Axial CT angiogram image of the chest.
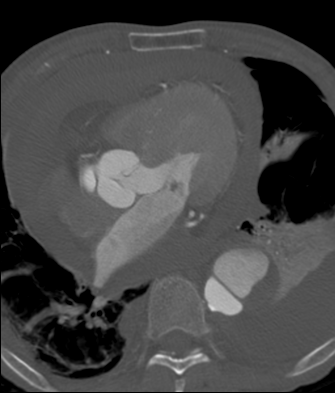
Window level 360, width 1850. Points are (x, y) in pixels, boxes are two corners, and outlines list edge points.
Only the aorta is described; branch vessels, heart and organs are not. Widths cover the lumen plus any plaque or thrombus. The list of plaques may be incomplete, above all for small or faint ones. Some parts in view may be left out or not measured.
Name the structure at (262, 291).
Non-calcified wall material in the descending thoracic aorta.
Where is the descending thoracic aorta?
Outline (238, 244) (252, 245) (260, 249) (271, 260) (277, 274) (274, 290) (264, 302) (254, 307) (243, 308) (234, 315) (212, 312) (208, 308) (207, 300) (204, 296) (204, 287) (207, 279) (214, 272) (214, 264) (219, 255) (225, 249).
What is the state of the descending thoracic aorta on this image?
Dissection.
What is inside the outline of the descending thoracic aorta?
True lumen: (220, 298), along the right posterior wall, near 700 HU. False lumen: (240, 269), on the anterior side, about 440 HU. Non-calcified wall material: (242, 246), on the anterior side; outline (269, 259) (277, 274) (277, 282) (273, 292) (264, 302) (254, 307) (244, 308) (240, 299) (247, 296) (254, 284) (266, 274), along the left wall. Calcified plaque: (212, 308), along the right posterior wall.